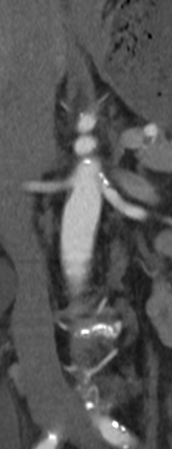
Coronal CT angiogram reformat of the abdominal aorta.
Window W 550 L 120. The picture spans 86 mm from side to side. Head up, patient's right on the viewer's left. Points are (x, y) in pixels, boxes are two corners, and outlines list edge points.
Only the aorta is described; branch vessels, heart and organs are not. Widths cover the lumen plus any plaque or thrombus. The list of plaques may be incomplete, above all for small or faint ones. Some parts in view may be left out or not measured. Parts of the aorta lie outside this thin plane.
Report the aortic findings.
Aorta from the diaphragm to the abdominal part outline (81, 136) (91, 136) (95, 141) (91, 157) (100, 161) (109, 192) (101, 202) (96, 221) (87, 263) (88, 280) (83, 285) (68, 285) (60, 233) (69, 178) (81, 160): single lumen, without aneurysm or stenosis, greatest width here about 19 mm. Non-calcified wall material: (72, 283); (84, 280); (87, 155). Wall calcification: (87, 161); (105, 181).